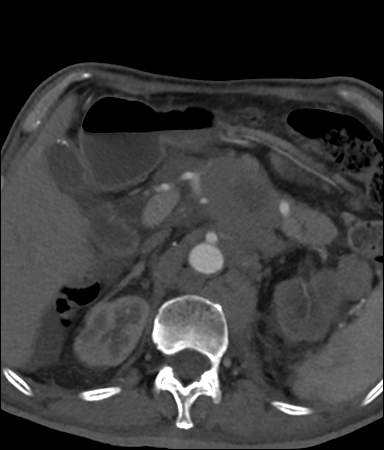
Transverse CT angiography image through the abdomen.
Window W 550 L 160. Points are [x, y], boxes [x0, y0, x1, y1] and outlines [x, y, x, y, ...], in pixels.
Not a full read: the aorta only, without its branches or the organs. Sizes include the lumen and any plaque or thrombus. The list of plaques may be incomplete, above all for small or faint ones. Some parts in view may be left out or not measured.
FINDINGS
Abdominal aorta outline [201, 245, 208, 245, 216, 249, 221, 255, 221, 266, 213, 272, 199, 270, 191, 263, 192, 251]: no aneurysm, dissection or stenosis.
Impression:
No aneurysm, dissection or stenosis here.